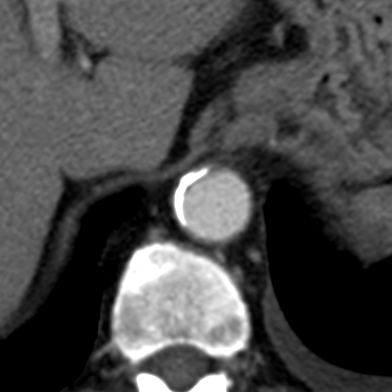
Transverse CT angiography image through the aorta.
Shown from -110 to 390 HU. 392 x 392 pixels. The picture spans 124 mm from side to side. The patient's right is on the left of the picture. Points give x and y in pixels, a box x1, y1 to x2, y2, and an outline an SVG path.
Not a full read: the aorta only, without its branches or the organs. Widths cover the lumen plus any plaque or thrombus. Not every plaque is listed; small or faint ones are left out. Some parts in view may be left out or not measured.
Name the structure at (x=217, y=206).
Patent lumen of the aorta.
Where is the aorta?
Outline M199 167L231 171L246 186L248 218L224 240L197 237L175 218L173 195L177 182Z.
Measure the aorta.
Measuring 25 by 23 mm.
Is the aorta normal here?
No aneurysm, dissection or stenosis.
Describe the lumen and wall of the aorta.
Patent lumen: near 240 HU. Calcified plaque: (x=185, y=180), along the right wall.